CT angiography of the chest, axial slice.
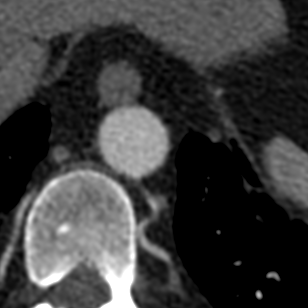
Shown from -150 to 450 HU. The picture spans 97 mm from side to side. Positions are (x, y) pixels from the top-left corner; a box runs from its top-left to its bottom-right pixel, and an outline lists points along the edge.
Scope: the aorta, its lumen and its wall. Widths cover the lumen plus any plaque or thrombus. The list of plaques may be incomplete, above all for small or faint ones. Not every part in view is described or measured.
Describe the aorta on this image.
Descending thoracic aorta: (101, 108)-(166, 175)
- finding: unremarkable
- size: 22 x 20 mm